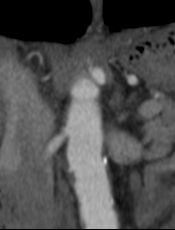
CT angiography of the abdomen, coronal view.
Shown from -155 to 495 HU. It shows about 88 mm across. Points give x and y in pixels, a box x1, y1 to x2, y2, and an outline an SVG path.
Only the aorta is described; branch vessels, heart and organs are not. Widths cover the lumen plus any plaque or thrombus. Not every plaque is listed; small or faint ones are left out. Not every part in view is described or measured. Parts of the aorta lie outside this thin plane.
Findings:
Aorta from the diaphragm to the abdominal part outline M78 79L96 80L95 101L121 217L117 228L82 226L77 193L71 186L73 178L65 154L67 135L63 130L74 100L71 88Z: not aneurysmal, dissected or narrowed, greatest width here about 20 mm. Non-calcified plaque or thrombus: (x=110, y=177); (x=115, y=208). Wall calcification: (x=104, y=161).
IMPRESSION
No aneurysm, dissection or stenosis here. Atherosclerosis, with calcified plaque and non-calcified plaque or thrombus.